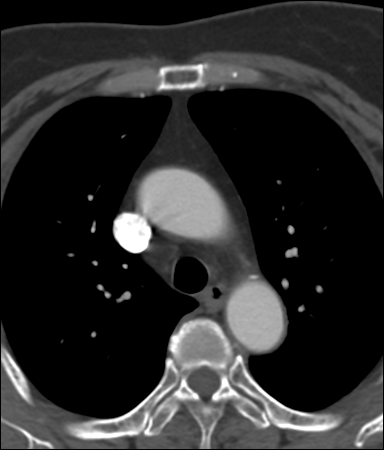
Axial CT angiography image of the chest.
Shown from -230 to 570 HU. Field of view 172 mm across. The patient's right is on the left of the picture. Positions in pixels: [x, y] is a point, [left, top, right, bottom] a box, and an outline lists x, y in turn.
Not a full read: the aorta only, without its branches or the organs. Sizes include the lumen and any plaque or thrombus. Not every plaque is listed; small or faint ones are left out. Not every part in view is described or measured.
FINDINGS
Ascending aorta outline [169, 170, 194, 174, 202, 179, 218, 198, 222, 213, 221, 228, 213, 236, 177, 233, 154, 222, 143, 211, 144, 182, 152, 174]: single lumen, without aneurysm or stenosis, about 27 mm wide, cut at a slant.
Descending aorta outline [249, 281, 256, 281, 266, 287, 275, 296, 281, 311, 281, 332, 268, 348, 252, 348, 240, 341, 228, 320, 228, 303, 231, 297]: no aneurysm, dissection or stenosis, about 24 mm wide, cut at a slant.
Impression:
No aneurysm, dissection or stenosis here.